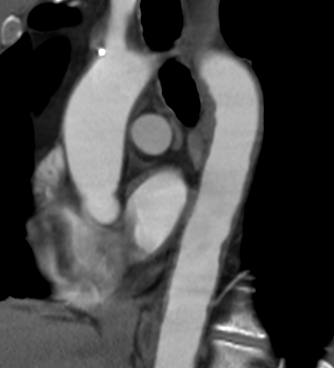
CT angiography, oblique sagittal view along the aortic arch.
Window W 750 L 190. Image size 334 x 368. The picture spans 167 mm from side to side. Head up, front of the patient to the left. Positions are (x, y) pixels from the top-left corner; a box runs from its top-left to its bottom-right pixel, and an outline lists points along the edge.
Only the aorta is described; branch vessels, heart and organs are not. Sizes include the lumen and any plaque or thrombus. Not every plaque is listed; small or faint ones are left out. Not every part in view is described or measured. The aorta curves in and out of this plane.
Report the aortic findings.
Ascending aorta: outline (107, 40) (122, 40) (127, 50) (151, 58) (151, 73) (126, 117) (118, 178) (114, 191) (109, 195) (114, 198) (85, 205) (69, 166) (64, 138) (64, 120) (76, 87) (97, 59) (96, 48) (104, 45)
- finding: single lumen, without aneurysm or stenosis
- size: greatest width here about 30 mm
- calcified plaque: (101, 52)
Aorta from the descending thoracic part to the diaphragm: outline (213, 52) (231, 57) (245, 68) (260, 95) (258, 144) (243, 180) (233, 226) (228, 228) (224, 240) (223, 261) (217, 267) (194, 364) (192, 367) (155, 367) (168, 290) (178, 258) (176, 254) (201, 191) (213, 142) (216, 102) (201, 76) (201, 65)
- finding: single lumen, without aneurysm or stenosis
- size: greatest width here about 22 mm
- non-calcified wall material: (220, 259); (223, 246)